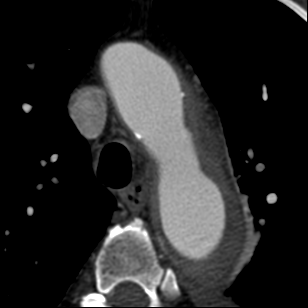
Axial CT angiography image of the upper chest.
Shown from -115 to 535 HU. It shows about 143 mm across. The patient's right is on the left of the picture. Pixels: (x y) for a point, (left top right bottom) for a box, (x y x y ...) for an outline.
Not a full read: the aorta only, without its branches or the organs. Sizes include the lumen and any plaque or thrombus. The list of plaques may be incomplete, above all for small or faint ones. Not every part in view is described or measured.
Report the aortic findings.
Aortic arch: outline (118 43 153 46 177 67 203 106 218 146 223 170 238 203 242 224 241 248 231 268 218 281 200 281 194 278 170 258 158 239 152 219 150 163 145 152 119 125 98 79 99 53 104 47)
- finding: dissected, with a true and a false lumen
- size: cut lengthwise, about 40 mm wide
- true lumen: outline (118 43 139 44 161 57 172 68 179 82 183 127 190 134 199 170 215 184 223 203 221 236 204 257 190 258 184 255 171 243 162 227 158 193 160 164 141 137 125 122 102 71 103 54 109 47), about 300 HU
- false lumen: (218 260), near 50 HU